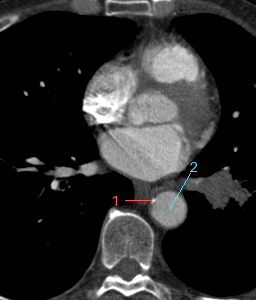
Axial CT angiogram image of the chest.
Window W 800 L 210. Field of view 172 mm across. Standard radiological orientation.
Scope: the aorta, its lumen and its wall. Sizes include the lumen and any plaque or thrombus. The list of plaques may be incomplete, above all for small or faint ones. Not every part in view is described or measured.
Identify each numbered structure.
1. Wall calcification in the descending thoracic aorta.
2. Patent lumen of the descending thoracic aorta.
No aneurysm, dissection or stenosis here. Atherosclerosis, with calcified plaque and non-calcified plaque or thrombus.